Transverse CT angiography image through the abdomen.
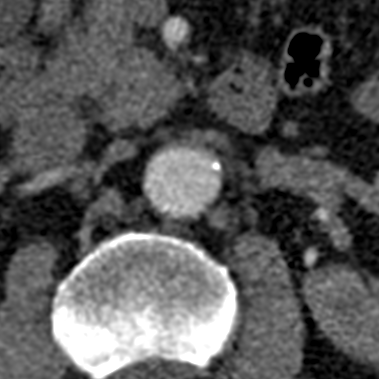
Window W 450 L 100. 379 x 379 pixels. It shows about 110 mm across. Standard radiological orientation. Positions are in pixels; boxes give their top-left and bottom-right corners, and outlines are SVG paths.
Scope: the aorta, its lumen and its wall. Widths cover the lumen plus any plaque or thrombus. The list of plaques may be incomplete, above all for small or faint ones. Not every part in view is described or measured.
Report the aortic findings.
Abdominal aorta x1=145 y1=146 x2=220 y2=217: no aneurysm, dissection or stenosis, diameter about 21 mm. Contrast-filled lumen: about 170 HU. Calcified plaque: (x=216, y=166), along the left anterior wall.